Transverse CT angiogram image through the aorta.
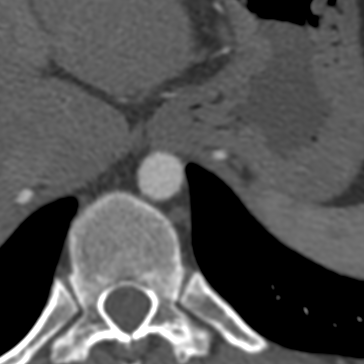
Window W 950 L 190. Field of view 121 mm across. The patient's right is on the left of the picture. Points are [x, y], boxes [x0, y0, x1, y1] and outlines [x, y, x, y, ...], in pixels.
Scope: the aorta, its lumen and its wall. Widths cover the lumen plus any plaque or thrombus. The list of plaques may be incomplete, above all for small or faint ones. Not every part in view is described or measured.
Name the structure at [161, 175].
Patent lumen of the aorta.
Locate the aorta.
[141, 154, 181, 195].
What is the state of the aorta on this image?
Not aneurysmal, dissected or narrowed.
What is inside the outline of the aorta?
Patent lumen: near 330 HU.
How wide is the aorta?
Measuring 14 by 13 mm.